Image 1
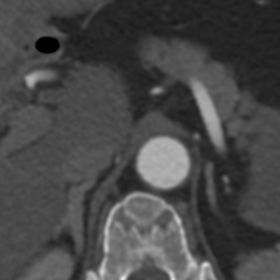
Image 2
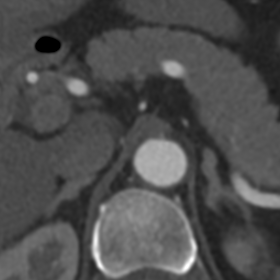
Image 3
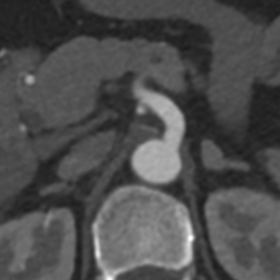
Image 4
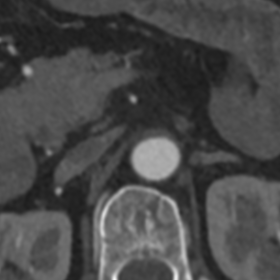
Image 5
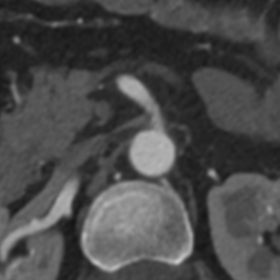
CT angiography of the aorta, axial stack going downward.
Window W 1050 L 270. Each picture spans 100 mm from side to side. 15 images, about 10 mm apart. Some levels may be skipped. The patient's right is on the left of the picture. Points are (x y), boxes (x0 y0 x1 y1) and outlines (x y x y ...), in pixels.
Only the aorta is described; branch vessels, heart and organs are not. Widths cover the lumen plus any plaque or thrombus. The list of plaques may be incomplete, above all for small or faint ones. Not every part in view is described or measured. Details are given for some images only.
Image 1. Aorta (138 136 188 188): unremarkable, 19 x 18 mm.
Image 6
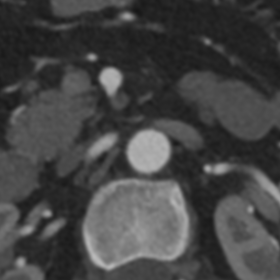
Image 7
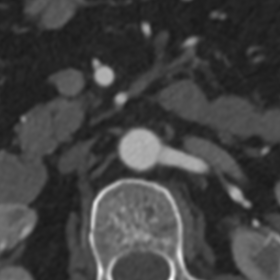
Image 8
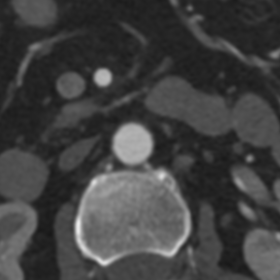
Image 6. Abdominal aorta (127 131 169 173): unremarkable, measuring 16 by 15 mm.
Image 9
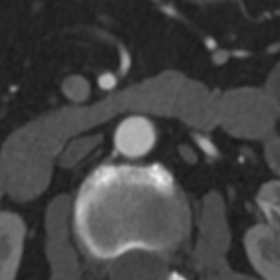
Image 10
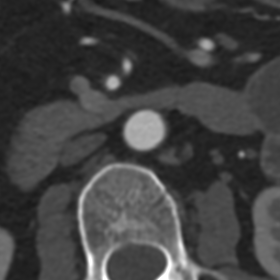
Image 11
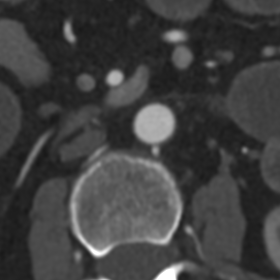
Image 11. Abdominal aorta (134 104 173 143): unremarkable, measuring 15 by 14 mm.
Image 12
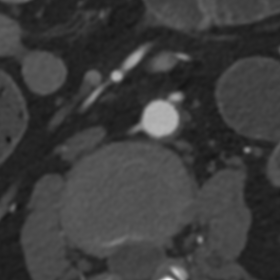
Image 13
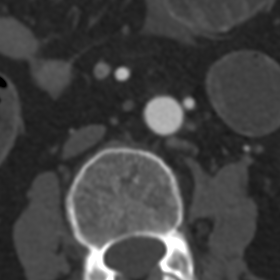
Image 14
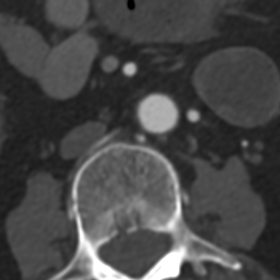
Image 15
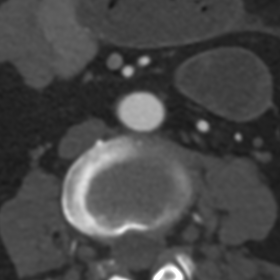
Image 12. Abdominal aorta (142 101 177 135): unremarkable, about 13 mm across.
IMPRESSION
Normal aorta on these images.